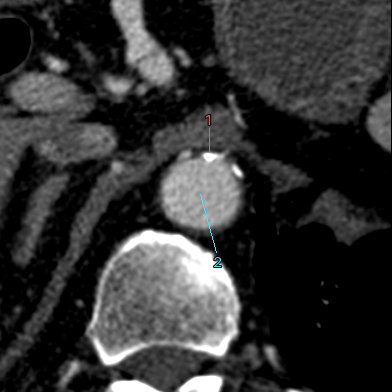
CT angiogram of the aorta, axial slice.
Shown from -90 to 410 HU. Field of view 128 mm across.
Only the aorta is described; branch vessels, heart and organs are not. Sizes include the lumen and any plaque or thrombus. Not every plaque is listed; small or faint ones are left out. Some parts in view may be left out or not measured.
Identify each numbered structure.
1. Calcified plaque in the aorta.
2. Lumen of the aorta.
No aneurysm, dissection or stenosis here. Atherosclerosis, with calcified plaque.